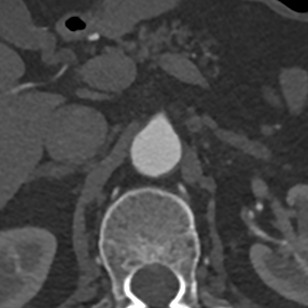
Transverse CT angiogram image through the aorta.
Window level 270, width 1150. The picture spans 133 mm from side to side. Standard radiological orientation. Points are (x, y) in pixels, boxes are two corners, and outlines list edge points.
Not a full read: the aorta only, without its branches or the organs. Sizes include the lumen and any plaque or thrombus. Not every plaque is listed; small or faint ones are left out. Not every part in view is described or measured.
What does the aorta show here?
Aorta (132, 121)-(179, 174): not aneurysmal, dissected or narrowed, diameter about 22 mm.